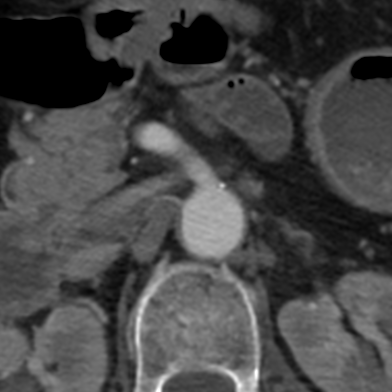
CT angiogram of the abdomen, axial slice.
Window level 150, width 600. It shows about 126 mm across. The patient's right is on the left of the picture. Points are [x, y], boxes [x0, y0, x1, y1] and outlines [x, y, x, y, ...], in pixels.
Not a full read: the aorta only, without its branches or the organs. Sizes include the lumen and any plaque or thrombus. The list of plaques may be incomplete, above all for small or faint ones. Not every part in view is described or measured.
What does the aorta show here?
Abdominal aorta [172, 183, 244, 261]: not aneurysmal, dissected or narrowed, measuring 25 by 24 mm. Non-calcified plaque or thrombus: [176, 221], on the right side, near 40 HU.